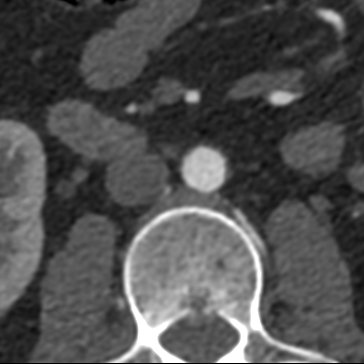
Transverse CT angiography image through the abdomen.
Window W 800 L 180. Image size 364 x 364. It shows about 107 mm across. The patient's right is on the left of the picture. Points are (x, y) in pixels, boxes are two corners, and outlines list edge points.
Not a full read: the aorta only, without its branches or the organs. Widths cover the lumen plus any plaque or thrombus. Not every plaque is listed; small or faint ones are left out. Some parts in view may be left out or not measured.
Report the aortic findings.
[{"segment": "abdominal aorta", "location": "(183, 148)-(223, 190)", "finding": "unremarkable", "size": "13 x 12 mm"}]